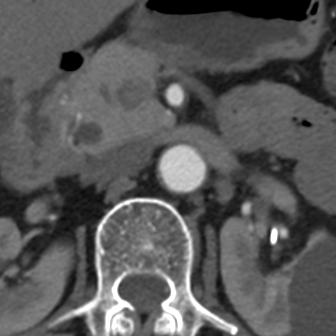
Transverse CT angiography image through the abdomen.
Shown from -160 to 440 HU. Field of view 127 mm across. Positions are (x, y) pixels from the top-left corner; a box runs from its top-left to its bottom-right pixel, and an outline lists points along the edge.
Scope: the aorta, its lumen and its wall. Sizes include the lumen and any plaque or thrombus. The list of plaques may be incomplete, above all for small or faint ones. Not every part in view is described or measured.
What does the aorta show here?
Abdominal aorta outline (176, 145) (193, 147) (206, 163) (204, 180) (188, 192) (163, 189) (157, 181) (161, 156): no aneurysm, dissection or stenosis, 19 x 18 mm.